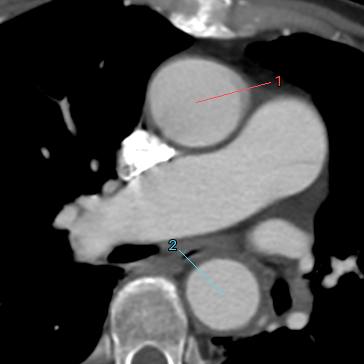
Axial CT angiogram image of the chest.
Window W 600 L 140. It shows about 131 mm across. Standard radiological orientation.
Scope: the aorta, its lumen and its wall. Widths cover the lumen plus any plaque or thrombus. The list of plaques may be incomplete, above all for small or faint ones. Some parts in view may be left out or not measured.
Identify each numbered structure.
1. Patent lumen of the proximal ascending aorta.
2. Patent lumen of the descending aorta.
No aneurysm, dissection or stenosis here.